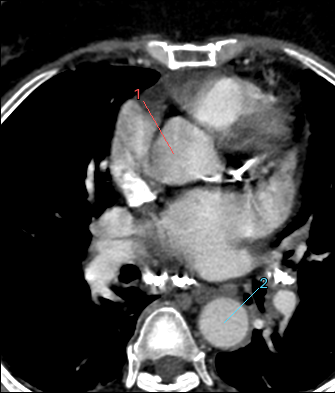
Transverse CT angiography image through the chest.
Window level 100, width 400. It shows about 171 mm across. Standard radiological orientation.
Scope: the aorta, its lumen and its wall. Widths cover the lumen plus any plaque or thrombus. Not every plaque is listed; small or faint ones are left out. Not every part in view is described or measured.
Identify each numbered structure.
1. Patent lumen of the proximal ascending aorta.
2. Patent lumen of the descending thoracic aorta.
Borderline calibre of the proximal ascending aorta. Atherosclerosis, with non-calcified plaque or thrombus.